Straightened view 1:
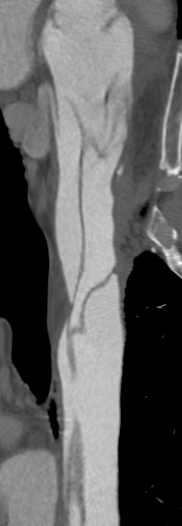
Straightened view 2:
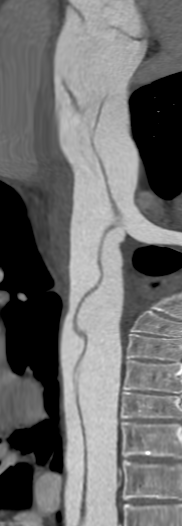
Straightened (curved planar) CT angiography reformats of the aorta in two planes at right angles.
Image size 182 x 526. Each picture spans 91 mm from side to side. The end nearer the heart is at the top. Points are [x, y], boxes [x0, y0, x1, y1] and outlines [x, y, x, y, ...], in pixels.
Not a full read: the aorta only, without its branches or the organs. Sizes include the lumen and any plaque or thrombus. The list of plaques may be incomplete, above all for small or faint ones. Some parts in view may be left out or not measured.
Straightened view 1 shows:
Aorta from the ascending part to the descending thoracic part [44, 51, 138, 525]: part of a dissection that this cut does not show well, greatest width here about 37 mm. Lumen: outline [71, 497, 79, 500, 81, 525, 68, 525, 68, 504]; outline [120, 72, 130, 73, 130, 93, 123, 100, 125, 136, 107, 190, 115, 262, 105, 278, 116, 275, 123, 337, 118, 525, 87, 525, 79, 448, 89, 445, 63, 437, 57, 357, 74, 304, 55, 230, 60, 133, 54, 122, 60, 105, 54, 78]; outline [125, 52, 132, 53, 131, 71, 53, 76, 50, 68, 51, 65, 66, 64, 70, 59]. Non-calcified plaque or thrombus: outline [58, 261, 61, 262, 66, 291, 73, 305, 71, 310, 66, 311, 65, 320, 61, 315, 59, 293, 54, 289, 54, 275]; outline [123, 171, 133, 180, 128, 191, 132, 196, 128, 200, 136, 211, 128, 218, 130, 238, 120, 250, 126, 260, 135, 260, 121, 290, 117, 275, 112, 272, 117, 257, 113, 246, 111, 179, 114, 172, 119, 175]; outline [122, 152, 130, 154, 133, 158, 129, 161, 127, 168, 118, 163].
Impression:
Dissection of the ascending aorta, aortic arch and descending aorta is only partly shown here. On the whole scan this is Stanford type A; other images show the ascending aorta better.